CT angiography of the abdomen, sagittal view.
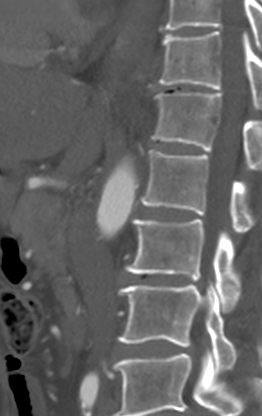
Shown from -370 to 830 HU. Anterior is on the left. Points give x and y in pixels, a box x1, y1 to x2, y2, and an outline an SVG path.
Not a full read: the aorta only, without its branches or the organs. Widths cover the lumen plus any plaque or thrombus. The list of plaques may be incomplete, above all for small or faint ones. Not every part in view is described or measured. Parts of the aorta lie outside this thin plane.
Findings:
Abdominal aorta outline M121 163H129L132 167L134 176L138 179L136 182L139 188L135 193L130 216L124 225L113 236L99 238L103 235L99 232L96 222V208L106 178Z: no aneurysm, dissection or stenosis.
Impression:
No aneurysm, dissection or stenosis here.